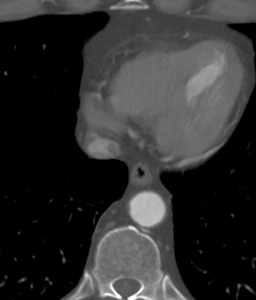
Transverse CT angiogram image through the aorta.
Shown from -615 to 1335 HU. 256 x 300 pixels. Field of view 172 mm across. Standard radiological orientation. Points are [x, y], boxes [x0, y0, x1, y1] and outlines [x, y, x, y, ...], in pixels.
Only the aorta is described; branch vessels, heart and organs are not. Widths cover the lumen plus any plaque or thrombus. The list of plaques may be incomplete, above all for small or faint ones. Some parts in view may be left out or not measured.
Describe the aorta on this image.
[{"segment": "aorta", "location": "[130, 192, 164, 227]", "finding": "not aneurysmal, dissected or narrowed", "size": "diameter about 24 mm"}]